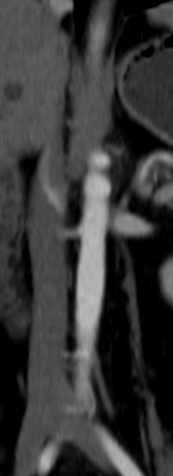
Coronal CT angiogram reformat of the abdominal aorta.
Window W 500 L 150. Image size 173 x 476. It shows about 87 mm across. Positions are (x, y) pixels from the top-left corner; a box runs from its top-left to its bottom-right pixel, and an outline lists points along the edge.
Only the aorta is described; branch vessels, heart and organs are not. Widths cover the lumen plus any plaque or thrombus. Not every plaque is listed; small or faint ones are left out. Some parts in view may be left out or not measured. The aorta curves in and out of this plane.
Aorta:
Abdominal aorta outline (91, 172) (98, 172) (105, 177) (107, 182) (107, 194) (103, 199) (106, 219) (102, 240) (101, 297) (90, 340) (89, 354) (83, 356) (79, 354) (83, 342) (80, 339) (76, 317) (78, 268) (83, 242) (79, 228) (86, 213) (86, 183): single lumen, without aneurysm or stenosis, only partly in this plane.
IMPRESSION
No aneurysm, dissection or stenosis here.